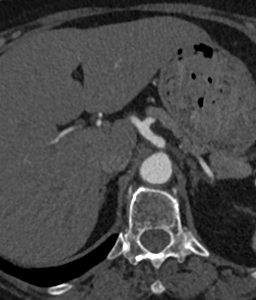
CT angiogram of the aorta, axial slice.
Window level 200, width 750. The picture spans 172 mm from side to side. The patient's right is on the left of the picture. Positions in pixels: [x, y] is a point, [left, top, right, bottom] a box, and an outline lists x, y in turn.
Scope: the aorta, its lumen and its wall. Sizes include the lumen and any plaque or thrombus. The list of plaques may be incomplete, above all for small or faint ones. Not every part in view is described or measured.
Findings:
Aorta outline [155, 153, 164, 153, 171, 164, 171, 173, 168, 179, 161, 183, 151, 183, 140, 174, 142, 163]: single lumen, without aneurysm or stenosis, about 21 mm across. Lumen: about 350 HU.
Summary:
No aneurysm, dissection or stenosis here.